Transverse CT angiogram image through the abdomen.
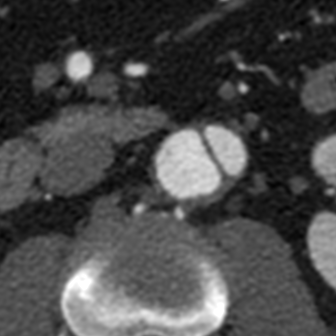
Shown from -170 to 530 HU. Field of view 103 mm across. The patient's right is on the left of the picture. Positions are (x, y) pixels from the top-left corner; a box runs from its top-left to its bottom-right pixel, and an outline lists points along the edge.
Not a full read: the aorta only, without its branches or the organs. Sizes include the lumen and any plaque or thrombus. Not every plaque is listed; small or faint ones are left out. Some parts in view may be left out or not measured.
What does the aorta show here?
Abdominal aorta: outline (207, 125) (231, 129) (240, 138) (245, 148) (245, 167) (236, 176) (224, 179) (209, 196) (174, 198) (157, 183) (154, 156) (161, 143) (179, 129) (201, 129)
- finding: dissected, with a true and a false lumen
- size: measuring 30 by 22 mm
- true lumen: outline (207, 125) (231, 129) (243, 143) (245, 167) (236, 176) (222, 170) (204, 136), on the left anterior side
- false lumen: outline (179, 129) (196, 129) (205, 138) (206, 150) (219, 161) (221, 184) (209, 196) (174, 198) (159, 185) (154, 156) (161, 143), on the right posterior side, near 380 HU